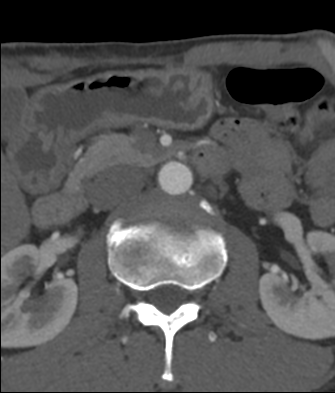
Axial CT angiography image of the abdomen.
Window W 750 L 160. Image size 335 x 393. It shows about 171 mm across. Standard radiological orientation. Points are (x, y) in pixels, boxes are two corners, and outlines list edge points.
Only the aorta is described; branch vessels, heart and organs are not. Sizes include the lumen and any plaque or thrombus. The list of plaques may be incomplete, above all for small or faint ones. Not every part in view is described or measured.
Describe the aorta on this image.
Abdominal aorta (159, 162)-(192, 194): normal, 18 x 17 mm.